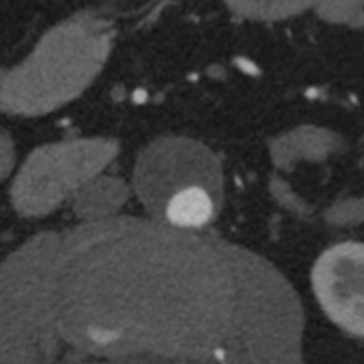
Transverse CT angiogram image through the abdomen.
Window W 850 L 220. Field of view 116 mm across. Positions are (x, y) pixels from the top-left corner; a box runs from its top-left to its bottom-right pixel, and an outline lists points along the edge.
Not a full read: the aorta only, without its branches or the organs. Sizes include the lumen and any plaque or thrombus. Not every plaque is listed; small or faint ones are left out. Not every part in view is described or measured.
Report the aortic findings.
Abdominal aorta: (134, 137)-(219, 224)
- finding: dissected, with a true and a false lumen
- size: 29 x 28 mm
- true lumen: (190, 207), along the left posterior wall
- false lumen: (170, 167), about 20 HU